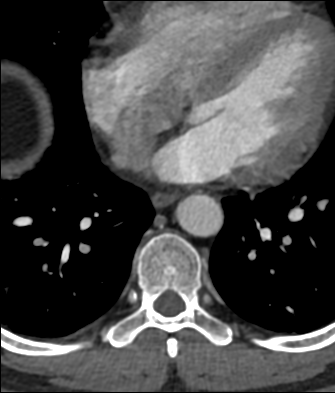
Transverse CT angiography image through the chest.
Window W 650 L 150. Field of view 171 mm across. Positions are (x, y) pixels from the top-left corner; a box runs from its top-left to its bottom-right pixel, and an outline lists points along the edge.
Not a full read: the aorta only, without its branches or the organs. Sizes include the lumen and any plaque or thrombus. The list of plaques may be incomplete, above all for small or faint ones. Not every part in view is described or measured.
Findings:
Descending aorta (179, 195)-(220, 235): single lumen, without aneurysm or stenosis, diameter about 21 mm.
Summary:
No aneurysm, dissection or stenosis here.